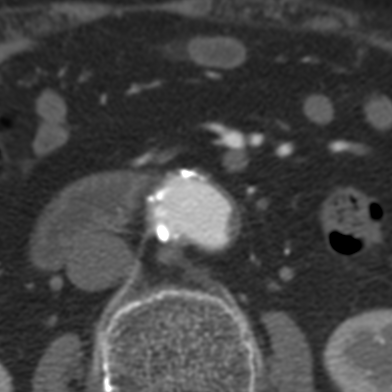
CT angiography of the abdomen, axial slice.
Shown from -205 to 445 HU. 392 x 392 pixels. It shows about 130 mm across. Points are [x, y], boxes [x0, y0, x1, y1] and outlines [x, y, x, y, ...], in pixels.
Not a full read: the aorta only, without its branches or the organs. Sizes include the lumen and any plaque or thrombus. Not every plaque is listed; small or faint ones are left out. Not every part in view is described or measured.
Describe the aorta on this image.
[{"segment": "abdominal aorta", "location": "outline [179, 169, 197, 171, 223, 183, 232, 192, 240, 212, 240, 229, 228, 245, 203, 249, 185, 237, 159, 241, 154, 236, 148, 198]", "finding": "no aneurysm, dissection or stenosis", "size": "about 25 mm wide, cut at a slant", "contrast-filled lumen": "outline [175, 175, 207, 183, 228, 202, 226, 241, 222, 245, 209, 247, 183, 233, 177, 236, 169, 225, 154, 224, 152, 209, 158, 205, 160, 188]", "non-calcified plaque or thrombus": "outline [210, 179, 223, 183, 236, 200, 240, 229, 231, 242, 227, 241, 227, 216, 231, 206, 209, 184], along the left wall", "wall calcification": "[159, 193], along the right wall; [163, 235], along the right posterior wall; [186, 173], on the anterior side"}]